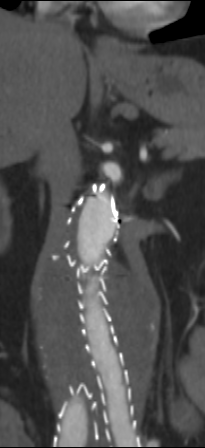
Coronal CT angiogram reformat of the abdominal aorta.
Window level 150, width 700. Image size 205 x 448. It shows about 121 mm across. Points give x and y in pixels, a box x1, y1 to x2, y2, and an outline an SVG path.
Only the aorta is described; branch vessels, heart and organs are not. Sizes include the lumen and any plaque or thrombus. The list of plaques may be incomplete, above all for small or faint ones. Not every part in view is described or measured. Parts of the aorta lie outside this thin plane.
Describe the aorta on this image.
Abdominal aorta outline M84 194H107L115 197L114 202L111 204L113 205L112 210L115 213L116 219L119 221L118 225L112 229L99 219L89 215L83 207L75 208L79 204L77 201Z: single lumen, without dissection or stenosis; this cut does not show the true width, cut off-center by this plane. Lumen: (x=98, y=208). Non-calcified plaque or thrombus: (x=87, y=197), about 90 HU.
Abdominal aorta x1=38 y1=208 x2=157 y2=446: aneurysm, greatest width here about 65 mm. Lumen: outline M80 396L86 402L89 415V435L86 446H62L64 436L63 424L66 421L64 415L67 405L69 401L72 402Z; outline M83 210L89 216L111 228L105 241L104 252L106 255L98 262L93 263L91 261L90 265L85 264V259L79 247V219Z; outline M90 271L104 277H98L94 291L102 302L106 334L118 351L117 366L126 384L123 398L137 432L135 446L118 445L106 402L109 389L84 327Z. Non-calcified plaque or thrombus: (x=65, y=343); (x=130, y=307).